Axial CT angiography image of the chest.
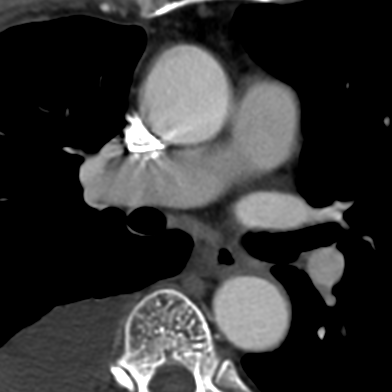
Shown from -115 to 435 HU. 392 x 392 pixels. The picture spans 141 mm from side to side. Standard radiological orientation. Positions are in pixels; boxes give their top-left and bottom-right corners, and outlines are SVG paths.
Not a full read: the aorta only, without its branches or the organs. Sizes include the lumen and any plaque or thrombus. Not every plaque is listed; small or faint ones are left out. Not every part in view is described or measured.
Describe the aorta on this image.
Ascending aorta outline M180 46L206 53L224 74L227 87V114L222 124L199 142H166L152 128L145 110L148 76L168 51Z: single lumen, without aneurysm or stenosis, diameter about 33 mm. Lumen: about 260 HU.
Descending thoracic aorta outline M240 276H253L272 284L285 303L287 322L281 337L262 348H243L236 344L215 319V298L219 290L229 280Z: single lumen, without aneurysm or stenosis, 28 x 25 mm. Lumen: about 260 HU.